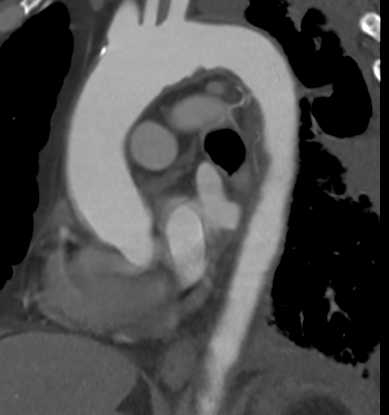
CT angiogram, oblique sagittal view along the aortic arch.
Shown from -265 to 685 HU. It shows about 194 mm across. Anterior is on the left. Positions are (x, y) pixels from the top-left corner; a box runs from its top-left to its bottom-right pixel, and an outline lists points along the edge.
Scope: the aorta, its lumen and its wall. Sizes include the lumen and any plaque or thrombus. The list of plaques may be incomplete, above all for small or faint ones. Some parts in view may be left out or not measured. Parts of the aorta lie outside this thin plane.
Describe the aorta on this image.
Aorta from the ascending part to the descending thoracic part (66, 14)-(297, 414): slightly wide in the ascending part (borderline), with no dissection or stenosis, up to about 37 mm wide on this picture. Non-calcified plaque or thrombus: outline (200, 69) (205, 69) (206, 75) (190, 81) (189, 79); (217, 21); outline (265, 282) (267, 290) (264, 292) (264, 302) (259, 303) (259, 293). Calcified plaque: (103, 50).